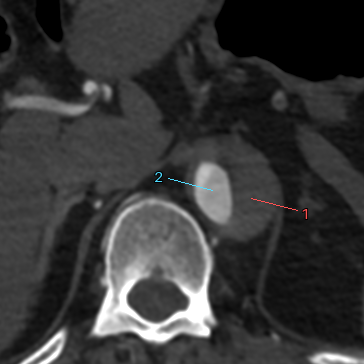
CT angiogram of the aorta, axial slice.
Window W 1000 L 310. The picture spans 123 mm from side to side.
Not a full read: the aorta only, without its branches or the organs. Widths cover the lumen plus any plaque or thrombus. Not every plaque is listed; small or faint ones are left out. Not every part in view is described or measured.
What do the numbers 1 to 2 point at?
1. False lumen of the aorta.
2. True lumen of the aorta.
Dissection of the aorta.